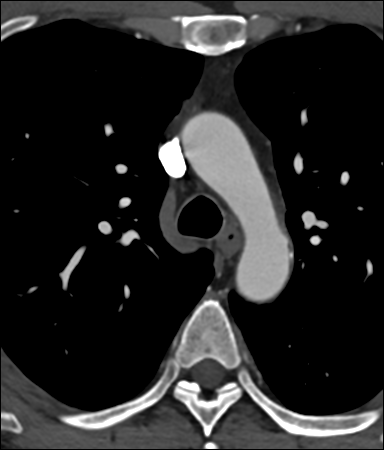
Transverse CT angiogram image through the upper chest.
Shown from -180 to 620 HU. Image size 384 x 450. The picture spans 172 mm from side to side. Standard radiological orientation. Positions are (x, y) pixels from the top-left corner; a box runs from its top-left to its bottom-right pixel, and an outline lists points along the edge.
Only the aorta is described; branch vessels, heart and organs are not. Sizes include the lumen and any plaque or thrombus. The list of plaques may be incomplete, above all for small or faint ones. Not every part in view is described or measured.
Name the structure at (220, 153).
Contrast-filled lumen of the aortic arch.
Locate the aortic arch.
Outline (202, 113) (221, 114) (240, 130) (266, 186) (276, 223) (285, 235) (287, 248) (293, 255) (293, 263) (288, 268) (282, 286) (266, 299) (251, 299) (239, 290) (237, 267) (245, 249) (245, 230) (233, 209) (195, 171) (185, 155) (182, 130) (190, 119).
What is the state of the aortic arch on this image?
No aneurysm, dissection or stenosis.
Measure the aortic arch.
Cut lengthwise, about 26 mm wide.
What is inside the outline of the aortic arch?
Contrast-filled lumen: near 340 HU.